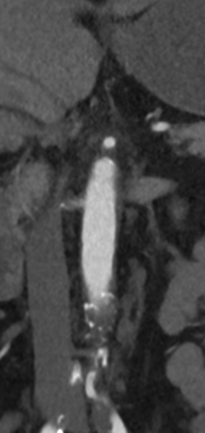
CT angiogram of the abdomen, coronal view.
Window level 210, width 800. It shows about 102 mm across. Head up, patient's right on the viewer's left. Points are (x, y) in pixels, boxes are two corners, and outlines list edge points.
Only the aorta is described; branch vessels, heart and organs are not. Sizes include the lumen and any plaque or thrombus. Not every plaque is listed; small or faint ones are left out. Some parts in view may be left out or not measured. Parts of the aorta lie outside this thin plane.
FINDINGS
Abdominal aorta (80, 155)-(122, 339): not aneurysmal, dissected or narrowed, only partly in this plane. Patent lumen: (98, 232). Non-calcified wall material: outline (110, 298) (114, 299) (116, 304) (113, 315) (115, 319) (107, 330) (108, 336) (105, 339) (95, 339) (90, 333) (91, 327) (97, 325) (104, 328) (106, 325) (91, 317) (89, 310) (92, 308) (98, 311) (101, 305) (105, 305); (112, 282); (119, 212).
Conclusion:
No aneurysm, dissection or stenosis here. Atherosclerosis, with non-calcified plaque or thrombus.